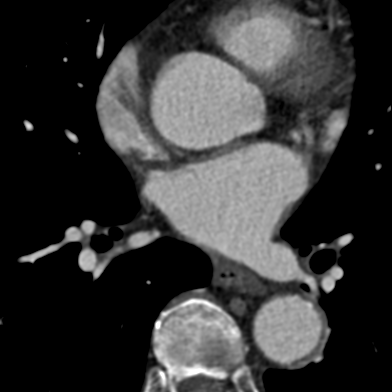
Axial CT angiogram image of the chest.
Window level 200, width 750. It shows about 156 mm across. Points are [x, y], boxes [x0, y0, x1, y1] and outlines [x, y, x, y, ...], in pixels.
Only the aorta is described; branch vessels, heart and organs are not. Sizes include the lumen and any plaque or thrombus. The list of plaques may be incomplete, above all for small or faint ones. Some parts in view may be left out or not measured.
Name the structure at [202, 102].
Contrast-filled lumen of the proximal ascending aorta.
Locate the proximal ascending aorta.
[153, 54, 261, 147].
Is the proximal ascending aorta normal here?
Mild dilatation; no dissection or stenosis.
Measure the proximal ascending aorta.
Measuring 44 by 37 mm.
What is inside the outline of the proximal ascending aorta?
Contrast-filled lumen: about 300 HU.
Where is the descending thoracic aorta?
[256, 293, 325, 365].
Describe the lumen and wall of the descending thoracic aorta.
Contrast-filled lumen: about 290 HU. Non-calcified wall material: [316, 349], along the left posterior wall.
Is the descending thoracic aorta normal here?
Not aneurysmal, dissected or narrowed.
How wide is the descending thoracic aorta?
Measuring 29 by 28 mm.